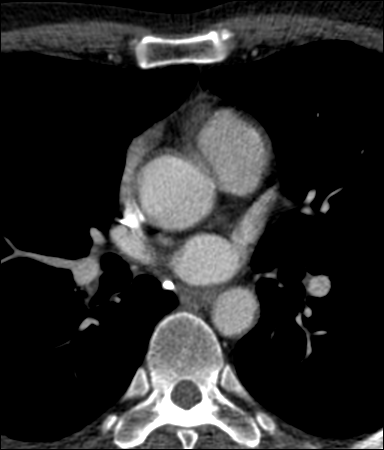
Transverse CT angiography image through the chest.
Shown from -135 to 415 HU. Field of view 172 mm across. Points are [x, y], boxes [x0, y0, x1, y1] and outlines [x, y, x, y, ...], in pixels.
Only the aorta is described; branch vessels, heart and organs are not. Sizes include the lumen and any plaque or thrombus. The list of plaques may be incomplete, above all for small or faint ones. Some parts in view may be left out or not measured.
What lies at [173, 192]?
Lumen of the ascending aorta.
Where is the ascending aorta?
[138, 156, 215, 227].
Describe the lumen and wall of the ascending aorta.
Lumen: about 240 HU.
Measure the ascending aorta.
About 33 mm across.
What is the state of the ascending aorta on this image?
Single lumen, without aneurysm or stenosis.
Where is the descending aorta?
[215, 290, 254, 333].
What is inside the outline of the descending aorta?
Lumen: near 210 HU.
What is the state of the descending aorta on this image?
Not aneurysmal, dissected or narrowed.
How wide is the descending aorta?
Measuring 21 by 17 mm.